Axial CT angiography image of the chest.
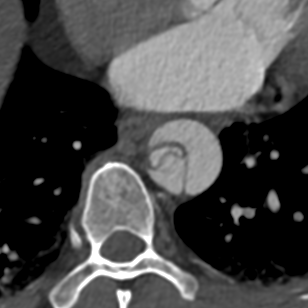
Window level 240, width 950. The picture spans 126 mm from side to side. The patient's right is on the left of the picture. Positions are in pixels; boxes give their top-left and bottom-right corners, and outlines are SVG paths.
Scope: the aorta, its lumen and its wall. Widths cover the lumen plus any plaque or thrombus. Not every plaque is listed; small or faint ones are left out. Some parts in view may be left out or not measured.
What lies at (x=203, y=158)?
False lumen of the descending aorta.
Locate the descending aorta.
x1=151 y1=121 x2=220 y2=193.
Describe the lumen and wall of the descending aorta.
True lumen: outline M164 147L171 149L164 157L171 154L185 158L184 164L180 167H162L163 156L155 166L152 164L151 153Z, on the right side, about 350 HU. False lumen: (x=203, y=158), nearly circumferential, near 350 HU.
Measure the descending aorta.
31 x 29 mm.
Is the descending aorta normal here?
Dissected, with a true and a false lumen.